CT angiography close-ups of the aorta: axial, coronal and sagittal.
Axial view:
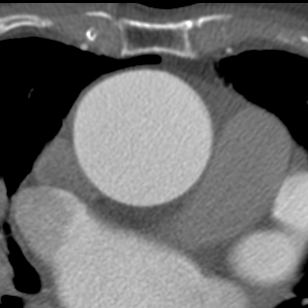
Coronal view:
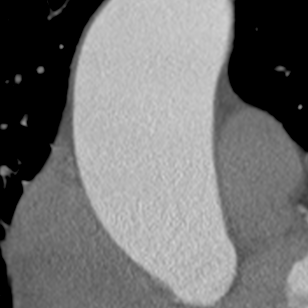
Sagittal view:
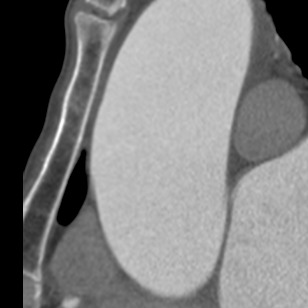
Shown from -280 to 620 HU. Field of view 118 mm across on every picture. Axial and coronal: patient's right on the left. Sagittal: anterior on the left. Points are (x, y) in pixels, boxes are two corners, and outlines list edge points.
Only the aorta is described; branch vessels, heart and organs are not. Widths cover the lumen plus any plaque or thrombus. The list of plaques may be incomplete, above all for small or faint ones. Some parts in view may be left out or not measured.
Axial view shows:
Ascending aorta outline (129, 70) (159, 70) (178, 77) (200, 97) (212, 127) (210, 155) (198, 179) (177, 197) (150, 206) (127, 204) (103, 194) (83, 172) (73, 144) (73, 121) (82, 98) (96, 84): aneurysm, about 53 mm across. Patent lumen: near 370 HU.
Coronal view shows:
Ascending aorta outline (109, 0) (229, 0) (228, 47) (212, 101) (212, 158) (218, 184) (221, 224) (103, 224) (87, 197) (73, 143) (73, 87) (80, 48) (91, 24): aneurysmal dilatation, greatest width here about 53 mm.
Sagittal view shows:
Ascending aorta outline (154, 0) (249, 0) (253, 8) (249, 60) (228, 137) (225, 172) (227, 211) (217, 249) (114, 249) (100, 220) (91, 181) (94, 123) (119, 49) (142, 12): aneurysmal, up to about 52 mm wide on this picture.
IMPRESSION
Aneurysm of the ascending aorta.